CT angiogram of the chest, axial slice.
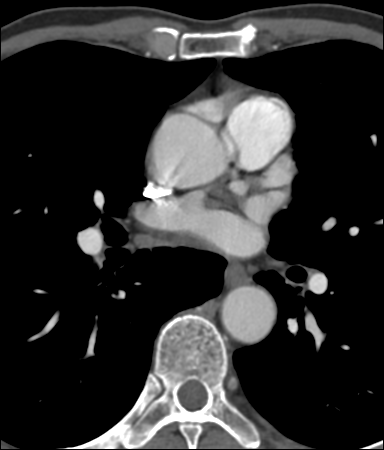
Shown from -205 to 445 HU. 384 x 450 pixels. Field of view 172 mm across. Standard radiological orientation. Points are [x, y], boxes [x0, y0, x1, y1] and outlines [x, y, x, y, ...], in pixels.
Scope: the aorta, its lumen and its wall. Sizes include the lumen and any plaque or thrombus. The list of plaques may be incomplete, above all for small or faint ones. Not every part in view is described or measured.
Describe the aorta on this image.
Proximal ascending aorta outline [180, 114, 194, 117, 209, 126, 228, 151, 224, 168, 206, 182, 190, 186, 171, 185, 156, 173, 153, 156, 158, 133, 166, 119]: no aneurysm, dissection or stenosis, about 33 mm across. Contrast-filled lumen: near 260 HU.
Descending aorta outline [239, 288, 254, 288, 261, 291, 272, 305, 269, 327, 256, 339, 241, 339, 235, 336, 224, 322, 224, 304, 228, 296]: single lumen, without aneurysm or stenosis, about 23 mm across. Contrast-filled lumen: near 240 HU.